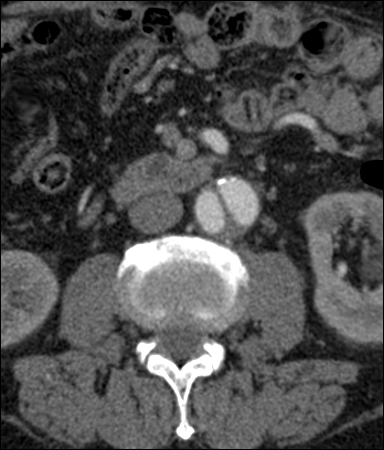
Transverse CT angiography image through the abdomen.
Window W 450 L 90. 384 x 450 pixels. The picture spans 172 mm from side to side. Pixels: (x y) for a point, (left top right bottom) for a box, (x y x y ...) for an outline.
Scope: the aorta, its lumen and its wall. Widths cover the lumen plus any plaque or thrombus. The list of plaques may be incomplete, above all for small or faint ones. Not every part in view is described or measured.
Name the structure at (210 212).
False lumen of the abdominal aorta.
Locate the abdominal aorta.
Outline (230 177 242 180 255 193 257 213 236 236 212 236 198 222 197 199 219 179).
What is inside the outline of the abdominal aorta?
True lumen: outline (227 180 242 180 255 193 257 213 249 224 240 224 228 210 221 194 221 187), along the left anterior wall. False lumen: outline (204 191 211 191 216 195 224 213 224 224 213 233 204 230 197 217 197 199), on the right side, near 180 HU. Non-calcified wall material: (214 188), on the right anterior side; outline (222 205 227 207 238 224 245 225 236 236 215 236 225 224), along the posterior wall. Wall calcification: (221 181), on the anterior side.
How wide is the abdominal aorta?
Measuring 29 by 25 mm.
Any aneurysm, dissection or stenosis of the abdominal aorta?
Dissection.